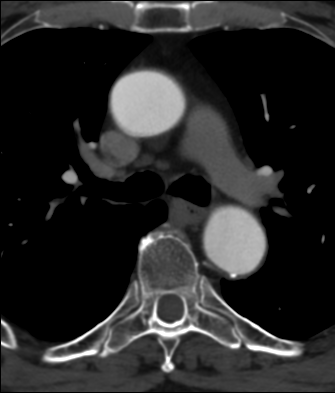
CT angiography of the chest, axial slice.
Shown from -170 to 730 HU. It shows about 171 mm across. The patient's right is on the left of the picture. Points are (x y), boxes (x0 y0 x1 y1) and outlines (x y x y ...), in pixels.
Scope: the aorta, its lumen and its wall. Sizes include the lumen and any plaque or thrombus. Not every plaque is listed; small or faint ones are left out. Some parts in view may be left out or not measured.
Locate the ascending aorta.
(110 71 184 137).
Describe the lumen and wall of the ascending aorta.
Patent lumen: about 480 HU.
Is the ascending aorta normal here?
Borderline in width, below aneurysm size; no dissection or stenosis.
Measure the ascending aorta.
38 x 34 mm.
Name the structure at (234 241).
Patent lumen of the descending aorta.
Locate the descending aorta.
(204 207 265 277).
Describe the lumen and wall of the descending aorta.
Patent lumen: about 440 HU. Wall calcification: (233 275), along the posterior wall.
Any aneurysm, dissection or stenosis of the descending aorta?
Mild dilatation; no dissection or stenosis.
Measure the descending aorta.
About 34 mm across.